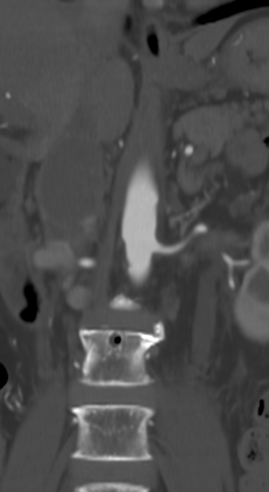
CT angiogram of the abdomen, coronal view.
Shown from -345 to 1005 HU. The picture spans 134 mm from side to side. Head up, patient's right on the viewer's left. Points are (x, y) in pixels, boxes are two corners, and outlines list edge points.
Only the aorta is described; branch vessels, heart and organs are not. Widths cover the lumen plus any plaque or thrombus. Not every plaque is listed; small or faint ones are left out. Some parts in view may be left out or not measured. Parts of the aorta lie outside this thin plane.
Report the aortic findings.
Abdominal aorta: (121, 165)-(160, 279)
- finding: no aneurysm, dissection or stenosis
- size: greatest width here about 17 mm